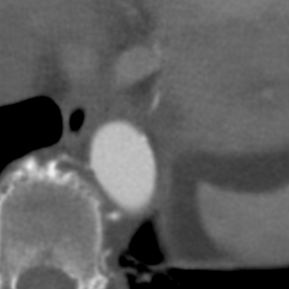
Transverse CT image through the aorta.
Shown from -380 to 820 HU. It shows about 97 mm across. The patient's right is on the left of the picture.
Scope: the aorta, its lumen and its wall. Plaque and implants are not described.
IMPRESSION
Contrast-enhanced, arterial phase. The aortic blood measures about 500 HU. No aneurysm or dissection.